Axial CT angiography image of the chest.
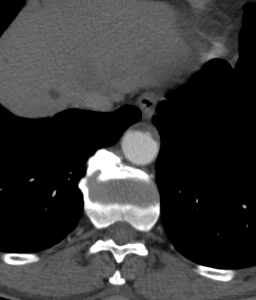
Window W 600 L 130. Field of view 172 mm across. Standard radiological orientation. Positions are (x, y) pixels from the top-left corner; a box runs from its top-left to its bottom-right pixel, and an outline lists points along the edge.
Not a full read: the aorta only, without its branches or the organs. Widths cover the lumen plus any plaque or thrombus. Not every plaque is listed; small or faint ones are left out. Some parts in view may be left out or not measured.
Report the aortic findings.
Descending aorta: (122, 124)-(158, 164)
- finding: no aneurysm, dissection or stenosis
- size: about 26 mm across
- non-calcified plaque or thrombus: outline (138, 124) (146, 124) (152, 127) (158, 136) (158, 141) (154, 140) (147, 131) (142, 132) (130, 129), on the left anterior side